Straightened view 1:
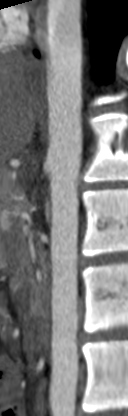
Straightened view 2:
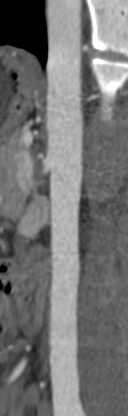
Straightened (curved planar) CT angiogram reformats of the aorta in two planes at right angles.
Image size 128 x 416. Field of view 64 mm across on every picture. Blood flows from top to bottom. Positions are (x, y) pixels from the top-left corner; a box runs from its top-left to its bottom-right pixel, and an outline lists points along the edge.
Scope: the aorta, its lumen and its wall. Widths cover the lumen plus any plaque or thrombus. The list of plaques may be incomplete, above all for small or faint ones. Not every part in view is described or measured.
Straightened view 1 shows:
Aorta from the descending thoracic part to the abdominal part outline (49, 0) (79, 0) (78, 28) (81, 64) (79, 66) (78, 124) (81, 132) (80, 159) (75, 181) (77, 320) (74, 341) (77, 372) (73, 415) (53, 415) (51, 404) (53, 205) (52, 181) (46, 170) (51, 141) (48, 100) (50, 56) (46, 41): unremarkable, greatest width here about 16 mm.
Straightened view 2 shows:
Aorta from the descending thoracic part to the abdominal part outline (49, 0) (79, 0) (81, 168) (76, 222) (75, 363) (77, 395) (83, 415) (54, 415) (50, 363) (53, 226) (51, 173) (45, 167) (49, 150): unremarkable, greatest width here about 17 mm.
Conclusion:
Normal aorta here.